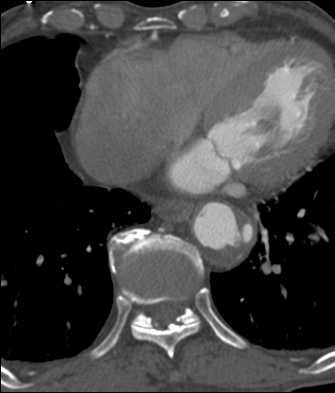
CT angiography of the chest, axial slice.
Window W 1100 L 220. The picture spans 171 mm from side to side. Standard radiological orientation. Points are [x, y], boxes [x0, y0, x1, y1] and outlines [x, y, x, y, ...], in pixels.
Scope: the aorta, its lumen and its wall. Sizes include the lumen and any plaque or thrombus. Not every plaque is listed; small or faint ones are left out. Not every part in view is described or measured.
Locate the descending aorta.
[194, 203, 252, 260].
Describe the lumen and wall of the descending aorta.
Contrast-filled lumen: outline [207, 203, 224, 204, 231, 210, 236, 229, 239, 232, 239, 238, 233, 244, 227, 243, 223, 247, 214, 248, 202, 244, 195, 235, 195, 219], on the right anterior side. Non-calcified plaque or thrombus: outline [240, 237, 247, 245, 241, 253, 228, 260, 213, 258, 205, 254, 198, 245, 200, 243, 210, 248, 220, 249, 227, 244, 232, 246], along the posterior wall; outline [231, 206, 241, 211, 247, 219, 241, 232, 237, 229], on the left anterior side.
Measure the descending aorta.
Diameter about 30 mm.
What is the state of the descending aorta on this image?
No aneurysm, dissection or stenosis.